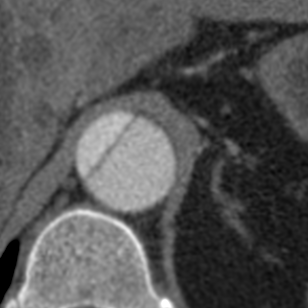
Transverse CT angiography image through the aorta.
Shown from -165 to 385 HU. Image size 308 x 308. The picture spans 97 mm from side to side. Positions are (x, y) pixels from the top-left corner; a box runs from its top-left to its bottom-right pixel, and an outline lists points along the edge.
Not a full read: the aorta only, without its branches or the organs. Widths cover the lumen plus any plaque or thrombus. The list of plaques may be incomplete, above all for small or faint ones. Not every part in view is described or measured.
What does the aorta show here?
Aorta (77, 113)-(172, 209): dissected, with a true and a false lumen, diameter about 30 mm. True lumen: outline (112, 113) (125, 113) (130, 119) (96, 164) (82, 174) (77, 166) (80, 140) (97, 119), on the right anterior side, about 230 HU. False lumen: outline (138, 119) (150, 125) (154, 132) (160, 131) (166, 139) (172, 156) (172, 177) (166, 179) (168, 188) (155, 201) (122, 209) (101, 199) (96, 193) (98, 187) (93, 187) (89, 179) (103, 169) (119, 144) (128, 146) (122, 140) (122, 133), along the left posterior wall, near 200 HU.